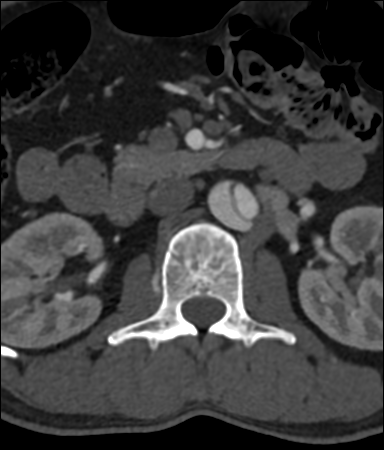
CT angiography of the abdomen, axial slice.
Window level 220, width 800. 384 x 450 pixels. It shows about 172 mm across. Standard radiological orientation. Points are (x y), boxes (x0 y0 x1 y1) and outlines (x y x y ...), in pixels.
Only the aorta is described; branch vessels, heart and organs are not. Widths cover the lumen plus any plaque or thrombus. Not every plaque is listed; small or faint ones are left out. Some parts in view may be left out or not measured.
Findings:
Abdominal aorta (210 183 257 228): dissection, with two lumens, measuring 23 by 18 mm. True lumen: outline (237 185 242 185 257 204 257 212 251 218 243 218 237 209 234 198 234 189), along the left wall. False lumen: outline (222 183 228 183 231 207 250 223 248 228 226 225 213 213 210 207 210 194), on the right side, about 270 HU.
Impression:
Dissection of the abdominal aorta.